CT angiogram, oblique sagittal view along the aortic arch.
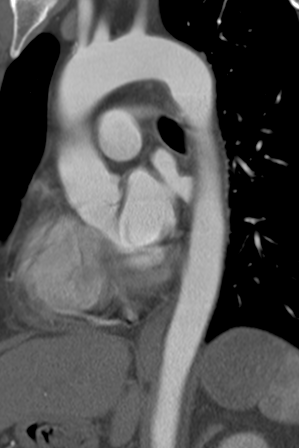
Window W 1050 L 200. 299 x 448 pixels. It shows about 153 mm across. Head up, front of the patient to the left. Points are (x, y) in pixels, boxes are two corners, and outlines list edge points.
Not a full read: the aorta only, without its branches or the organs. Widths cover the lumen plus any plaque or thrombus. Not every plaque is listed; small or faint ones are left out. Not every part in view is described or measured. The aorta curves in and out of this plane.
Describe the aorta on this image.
Aorta from the ascending part to the descending thoracic part outline (136, 31) (200, 54) (210, 77) (210, 112) (203, 140) (198, 135) (202, 129) (184, 115) (168, 84) (153, 76) (111, 88) (77, 121) (67, 122) (59, 90) (72, 59) (72, 46) (96, 36) (116, 40): no aneurysm, dissection or stenosis, up to about 26 mm wide on this picture.
Aorta from the descending thoracic part to the diaphragm outline (207, 158) (214, 177) (215, 172) (222, 220) (219, 273) (200, 338) (181, 381) (171, 447) (154, 447) (153, 419) (159, 404) (165, 347) (189, 267) (196, 204) (202, 191) (202, 170) (206, 168) (202, 160) (205, 159) (206, 168): not aneurysmal, dissected or narrowed, greatest width here about 17 mm.